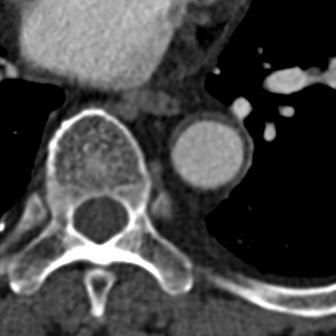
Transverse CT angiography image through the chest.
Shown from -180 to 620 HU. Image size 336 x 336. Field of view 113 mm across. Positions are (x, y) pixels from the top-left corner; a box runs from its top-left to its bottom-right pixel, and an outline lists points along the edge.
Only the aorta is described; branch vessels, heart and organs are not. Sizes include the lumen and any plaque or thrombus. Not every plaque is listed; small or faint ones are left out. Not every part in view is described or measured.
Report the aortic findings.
Descending thoracic aorta outline (198, 107) (221, 107) (235, 113) (248, 126) (254, 140) (254, 164) (248, 178) (236, 190) (222, 196) (197, 196) (183, 190) (171, 178) (165, 164) (165, 140) (171, 126) (184, 113): mildly dilated, 31 x 30 mm. Patent lumen: outline (202, 121) (229, 127) (242, 144) (242, 162) (238, 170) (231, 178) (214, 186) (193, 184) (177, 170) (173, 160) (179, 138) (192, 125). Non-calcified plaque or thrombus: (217, 116), around most of the circumference, near 10 HU.